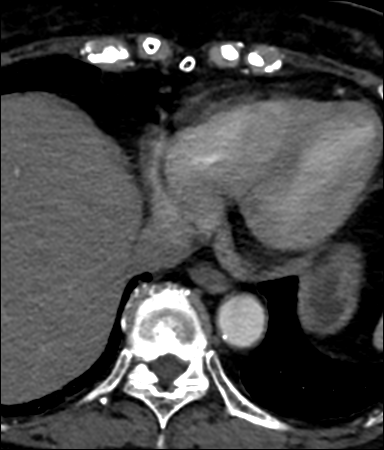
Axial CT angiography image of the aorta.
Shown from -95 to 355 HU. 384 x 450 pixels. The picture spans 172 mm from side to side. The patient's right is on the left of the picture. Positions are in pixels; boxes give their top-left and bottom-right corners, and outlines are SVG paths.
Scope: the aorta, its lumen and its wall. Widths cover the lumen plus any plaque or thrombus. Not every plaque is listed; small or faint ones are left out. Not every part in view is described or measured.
Findings:
Aorta x1=216 y1=294 x2=266 y2=347: single lumen, without aneurysm or stenosis, 25 x 23 mm. Calcified plaque: (x=224, y=336), along the right posterior wall.
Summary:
No aneurysm, dissection or stenosis here. Atherosclerosis, with aortic wall calcification.